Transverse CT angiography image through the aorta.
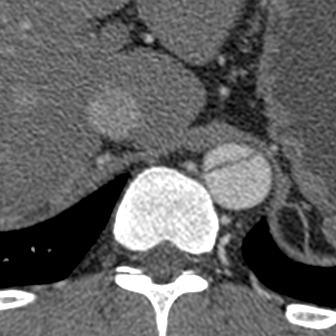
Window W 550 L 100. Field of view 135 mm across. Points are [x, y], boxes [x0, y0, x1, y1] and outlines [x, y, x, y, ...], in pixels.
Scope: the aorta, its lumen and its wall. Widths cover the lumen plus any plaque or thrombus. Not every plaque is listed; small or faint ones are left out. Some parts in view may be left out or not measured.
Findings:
Aorta outline [222, 145, 248, 146, 270, 168, 268, 190, 252, 206, 226, 207, 209, 192, 204, 180, 204, 162, 212, 150]: dissection, about 27 mm across. True lumen: [220, 154], on the right anterior side, near 200 HU. False lumen: outline [244, 150, 251, 152, 245, 157, 241, 155, 241, 160, 248, 161, 259, 154, 270, 168, 268, 190, 252, 206, 223, 206, 209, 192, 204, 173, 240, 163, 240, 159, 228, 158], near 190 HU.
Impression:
Dissection of the aorta.